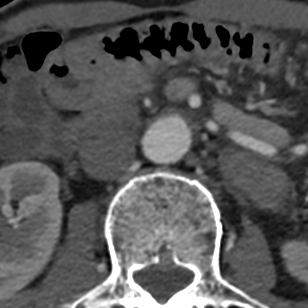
Axial CT angiogram image of the abdomen.
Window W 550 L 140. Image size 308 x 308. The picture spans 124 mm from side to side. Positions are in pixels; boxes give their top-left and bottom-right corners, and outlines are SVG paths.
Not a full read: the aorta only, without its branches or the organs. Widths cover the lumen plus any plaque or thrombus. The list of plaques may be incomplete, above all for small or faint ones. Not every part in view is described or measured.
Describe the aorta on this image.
Abdominal aorta x1=144 y1=116 x2=189 y2=163: no aneurysm, dissection or stenosis, 21 x 18 mm. Patent lumen: near 220 HU.